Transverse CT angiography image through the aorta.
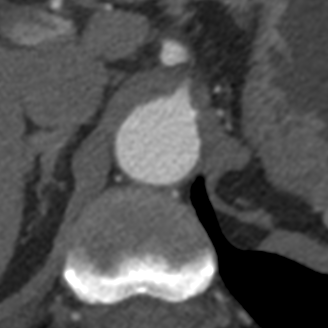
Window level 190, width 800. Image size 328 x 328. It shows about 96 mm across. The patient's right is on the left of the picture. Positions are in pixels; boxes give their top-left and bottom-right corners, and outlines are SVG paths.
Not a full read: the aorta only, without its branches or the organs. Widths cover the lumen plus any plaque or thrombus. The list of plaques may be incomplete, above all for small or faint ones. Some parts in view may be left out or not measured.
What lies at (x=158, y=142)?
Lumen of the aorta.
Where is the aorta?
x1=118 y1=102 x2=198 y2=181.
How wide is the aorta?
Measuring 24 by 23 mm.
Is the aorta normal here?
No aneurysm, dissection or stenosis.
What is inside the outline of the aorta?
Lumen: near 330 HU.